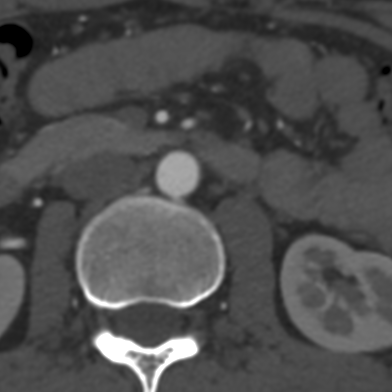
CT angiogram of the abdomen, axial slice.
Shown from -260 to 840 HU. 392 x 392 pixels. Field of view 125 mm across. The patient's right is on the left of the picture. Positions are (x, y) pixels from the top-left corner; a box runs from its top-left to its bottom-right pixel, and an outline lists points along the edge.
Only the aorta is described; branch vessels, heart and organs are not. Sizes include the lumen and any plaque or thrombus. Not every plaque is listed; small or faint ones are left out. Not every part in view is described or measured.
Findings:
Abdominal aorta (157, 151)-(198, 195): unremarkable, 15 x 13 mm.
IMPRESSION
Normal aorta here.